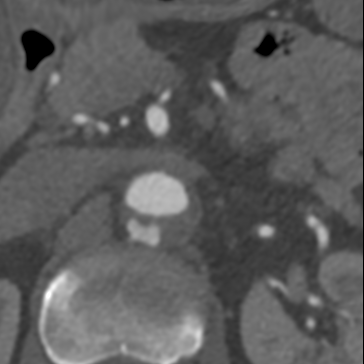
Axial CT angiogram image of the abdomen.
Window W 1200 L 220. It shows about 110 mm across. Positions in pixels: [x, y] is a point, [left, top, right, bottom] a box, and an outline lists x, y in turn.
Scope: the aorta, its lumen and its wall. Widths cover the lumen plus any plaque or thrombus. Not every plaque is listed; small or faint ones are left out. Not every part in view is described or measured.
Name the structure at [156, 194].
True lumen of the abdominal aorta.
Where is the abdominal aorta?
Outline [151, 171, 164, 171, 180, 180, 196, 196, 200, 207, 196, 227, 167, 248, 133, 239, 121, 218, 128, 185, 138, 175].
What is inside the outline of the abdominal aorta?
True lumen: outline [151, 171, 164, 171, 183, 183, 187, 207, 182, 212, 153, 217, 126, 205, 128, 185, 138, 175], on the anterior side, about 470 HU. False lumen: outline [190, 192, 200, 207, 198, 223, 173, 246, 151, 246, 124, 225, 121, 210, 125, 206, 139, 215, 169, 218, 188, 207], on the posterior side, near 80 HU.
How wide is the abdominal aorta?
Measuring 24 by 23 mm.
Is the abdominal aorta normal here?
Dissection, with two lumens.